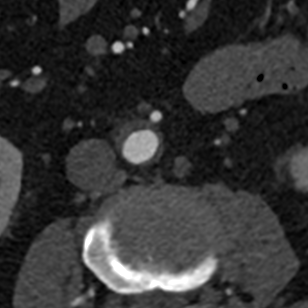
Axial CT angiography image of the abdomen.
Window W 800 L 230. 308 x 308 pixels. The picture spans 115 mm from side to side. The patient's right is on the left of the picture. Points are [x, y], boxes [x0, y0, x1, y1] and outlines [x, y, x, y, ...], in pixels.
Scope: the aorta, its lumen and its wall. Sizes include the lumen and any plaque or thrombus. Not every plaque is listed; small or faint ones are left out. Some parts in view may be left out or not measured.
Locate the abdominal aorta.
[121, 126, 158, 163].
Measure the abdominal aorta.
Diameter about 14 mm.
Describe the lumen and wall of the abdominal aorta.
Patent lumen: near 350 HU.
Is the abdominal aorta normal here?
Single lumen, without aneurysm or stenosis.